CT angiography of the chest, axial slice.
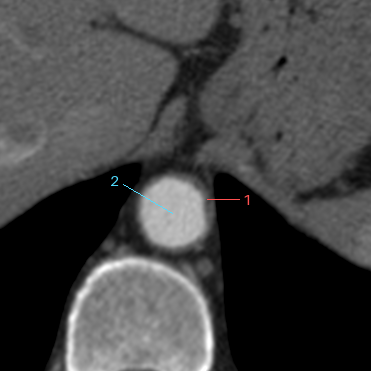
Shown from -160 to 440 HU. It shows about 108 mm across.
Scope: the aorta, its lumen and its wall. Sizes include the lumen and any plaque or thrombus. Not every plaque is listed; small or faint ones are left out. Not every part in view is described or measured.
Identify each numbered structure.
1. Non-calcified plaque or thrombus in the descending aorta.
2. Lumen of the descending aorta.
No aneurysm, dissection or stenosis here. Atherosclerosis, with non-calcified plaque or thrombus.